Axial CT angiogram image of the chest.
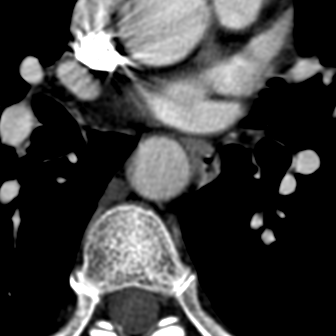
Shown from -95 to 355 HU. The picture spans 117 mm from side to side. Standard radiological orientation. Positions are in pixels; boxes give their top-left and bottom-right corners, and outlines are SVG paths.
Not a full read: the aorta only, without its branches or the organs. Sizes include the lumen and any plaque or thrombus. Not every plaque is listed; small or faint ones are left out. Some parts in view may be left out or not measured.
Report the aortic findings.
Descending aorta x1=132 y1=137 x2=189 y2=198: not aneurysmal, dissected or narrowed, measuring 22 by 20 mm.